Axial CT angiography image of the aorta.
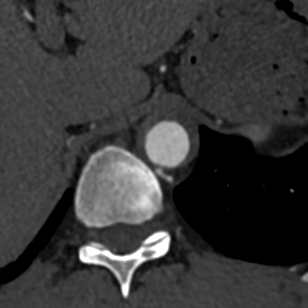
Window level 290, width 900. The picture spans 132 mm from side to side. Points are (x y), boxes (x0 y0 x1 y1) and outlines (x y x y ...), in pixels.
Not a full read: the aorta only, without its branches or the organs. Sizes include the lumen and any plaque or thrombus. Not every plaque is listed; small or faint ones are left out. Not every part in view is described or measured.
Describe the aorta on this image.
Aorta: (137 110 197 170)
- finding: non-enhancing wall thickening beside the lumen
- size: measuring 26 by 26 mm
- lumen: (167 144), taking 60% of the vessel's area, about 430 HU
- wall thickening: (166 115), on the anterior side, near 50 HU